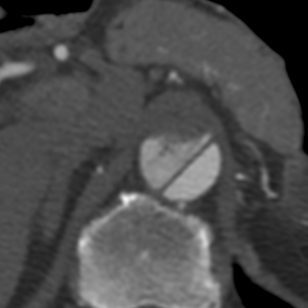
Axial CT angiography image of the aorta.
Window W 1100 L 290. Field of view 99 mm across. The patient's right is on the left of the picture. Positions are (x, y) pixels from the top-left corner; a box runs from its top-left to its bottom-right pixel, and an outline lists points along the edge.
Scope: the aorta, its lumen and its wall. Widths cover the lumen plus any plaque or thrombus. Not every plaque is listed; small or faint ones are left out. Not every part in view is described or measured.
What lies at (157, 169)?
False lumen of the aorta.
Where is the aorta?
(142, 116)-(218, 198).
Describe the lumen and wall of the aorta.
True lumen: outline (211, 144) (218, 148) (218, 173) (214, 182) (193, 198) (166, 196) (165, 189), on the left posterior side, about 440 HU. False lumen: (157, 169), on the right side, about 350 HU. Non-calcified wall material: outline (168, 116) (189, 116) (206, 129) (206, 134) (197, 142) (178, 142) (164, 151) (163, 139) (149, 138) (148, 132), along the anterior wall, about 80 HU.
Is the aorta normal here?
Dissection.
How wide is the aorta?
About 26 mm across.